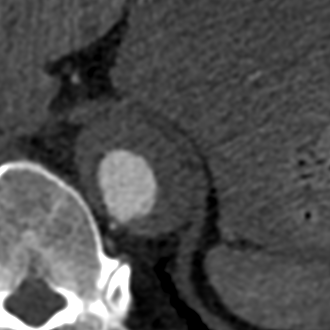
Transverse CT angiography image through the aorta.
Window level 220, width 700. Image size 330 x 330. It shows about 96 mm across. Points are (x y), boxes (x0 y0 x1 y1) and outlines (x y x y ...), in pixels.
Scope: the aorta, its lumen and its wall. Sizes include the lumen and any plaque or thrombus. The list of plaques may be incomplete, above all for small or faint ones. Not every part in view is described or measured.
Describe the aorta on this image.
Aorta: outline (114 108 135 110 170 136 188 175 188 210 174 227 144 229 117 220 81 180 81 143 86 129)
- finding: non-enhancing wall thickening beside a narrowed lumen
- size: about 28 mm wide, cut at a slant
- lumen: (128 184), on the right posterior side, taking 30% of the vessel's area, about 310 HU
- wall thickening: (123 130), nearly circumferential, near 50 HU